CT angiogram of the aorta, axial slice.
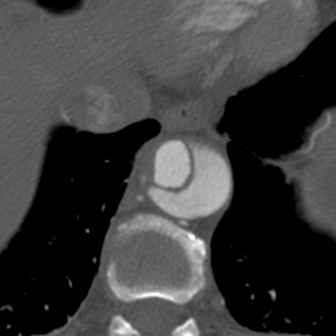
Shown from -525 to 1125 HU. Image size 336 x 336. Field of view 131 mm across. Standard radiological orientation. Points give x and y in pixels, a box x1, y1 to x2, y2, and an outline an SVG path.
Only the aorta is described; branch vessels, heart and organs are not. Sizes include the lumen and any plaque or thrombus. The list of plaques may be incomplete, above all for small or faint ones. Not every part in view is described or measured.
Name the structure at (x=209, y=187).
False lumen of the aorta.
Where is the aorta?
Outline M171 139L198 142L213 148L225 160L230 172V193L227 201L211 214L180 221L148 196L145 177L152 170L155 150Z.
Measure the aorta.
About 32 mm across.
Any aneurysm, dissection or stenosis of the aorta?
Dissection.
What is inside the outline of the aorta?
True lumen: outline M171 139H180L190 158L189 175L185 183L176 188L157 183L153 177L155 150Z, on the right anterior side. False lumen: (x=209, y=187), along the left posterior wall, about 580 HU.